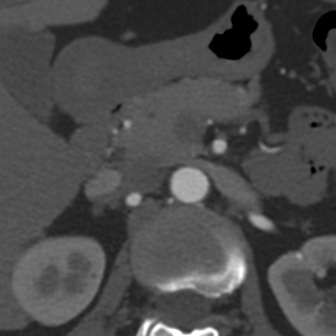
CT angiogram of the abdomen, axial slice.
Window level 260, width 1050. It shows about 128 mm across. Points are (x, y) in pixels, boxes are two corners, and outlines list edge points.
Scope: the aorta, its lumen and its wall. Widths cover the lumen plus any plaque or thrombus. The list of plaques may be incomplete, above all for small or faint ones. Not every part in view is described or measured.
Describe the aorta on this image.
Abdominal aorta outline (182, 167) (199, 168) (206, 175) (208, 190) (197, 203) (185, 203) (170, 190) (170, 179): no aneurysm, dissection or stenosis, measuring 15 by 14 mm.